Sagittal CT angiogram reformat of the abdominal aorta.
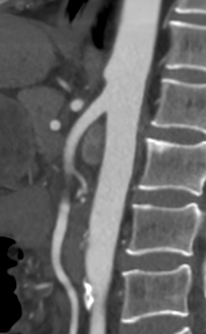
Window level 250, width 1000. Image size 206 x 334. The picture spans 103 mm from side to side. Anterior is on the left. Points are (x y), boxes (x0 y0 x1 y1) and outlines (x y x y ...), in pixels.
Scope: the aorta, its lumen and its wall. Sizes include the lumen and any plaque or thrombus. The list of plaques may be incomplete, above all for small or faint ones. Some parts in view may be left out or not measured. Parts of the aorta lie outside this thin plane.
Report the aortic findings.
Aorta from the descending thoracic part to the abdominal part outline (124 0 160 0 160 4 152 58 138 115 132 173 127 184 110 278 102 303 103 316 92 316 85 265 85 254 88 247 86 231 106 145 107 114 102 110 101 98 106 86 103 72 116 41): not aneurysmal, dissected or narrowed, greatest width here about 21 mm. Wall calcification: (88 287).